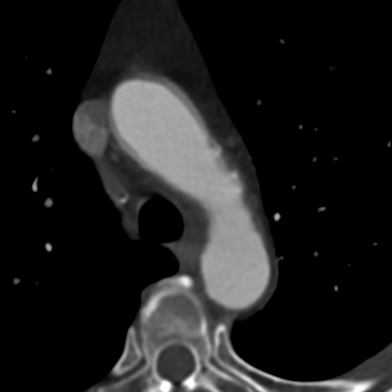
Transverse CT angiogram image through the upper chest.
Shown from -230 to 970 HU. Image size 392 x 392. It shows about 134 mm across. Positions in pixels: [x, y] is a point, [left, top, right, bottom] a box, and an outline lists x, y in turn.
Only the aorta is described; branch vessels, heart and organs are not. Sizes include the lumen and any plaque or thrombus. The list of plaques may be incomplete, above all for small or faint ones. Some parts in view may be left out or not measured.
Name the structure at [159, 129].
Lumen of the aortic arch.
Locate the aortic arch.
Outline [125, 80, 156, 80, 179, 90, 209, 138, 227, 153, 227, 165, 246, 172, 242, 202, 256, 210, 254, 228, 270, 267, 264, 292, 246, 308, 226, 308, 206, 294, 200, 255, 208, 241, 208, 211, 120, 145, 110, 122, 110, 100].
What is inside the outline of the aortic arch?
Lumen: near 530 HU.
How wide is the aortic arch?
Seen along its length, about 27 mm in width.
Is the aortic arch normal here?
Not aneurysmal, dissected or narrowed.